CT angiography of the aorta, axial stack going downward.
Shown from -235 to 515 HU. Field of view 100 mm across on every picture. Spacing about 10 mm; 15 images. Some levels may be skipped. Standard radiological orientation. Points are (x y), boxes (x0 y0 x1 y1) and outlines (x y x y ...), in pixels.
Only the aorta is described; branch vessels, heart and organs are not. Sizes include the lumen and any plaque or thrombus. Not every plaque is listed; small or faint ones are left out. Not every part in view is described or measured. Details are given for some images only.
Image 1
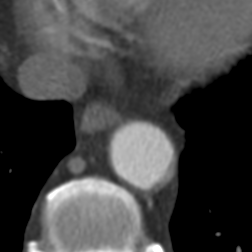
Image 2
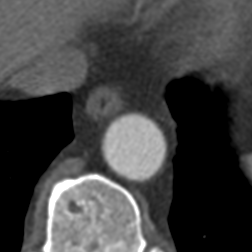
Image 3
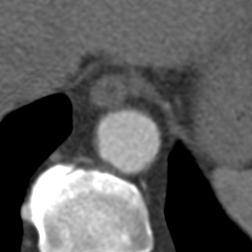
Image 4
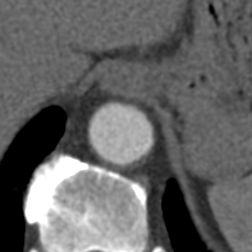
Image 2. Aorta (104 115 164 178): single lumen, without aneurysm or stenosis, measuring 26 by 24 mm.
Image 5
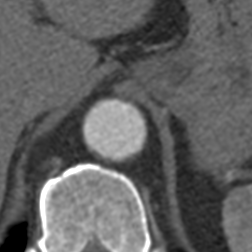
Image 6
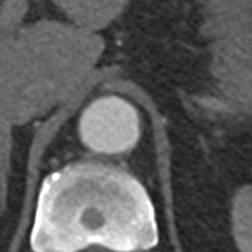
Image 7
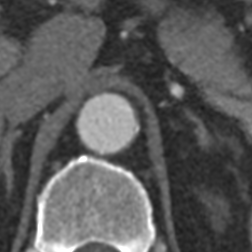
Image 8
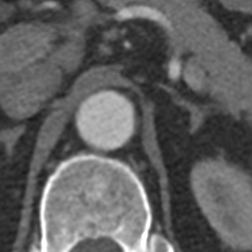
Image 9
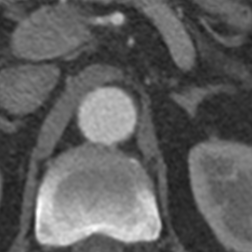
Image 9. Abdominal aorta (79 88 135 143): not aneurysmal, dissected or narrowed, 23 x 22 mm.
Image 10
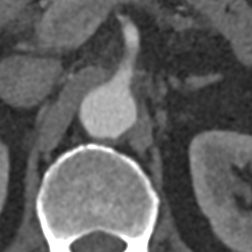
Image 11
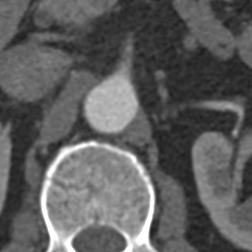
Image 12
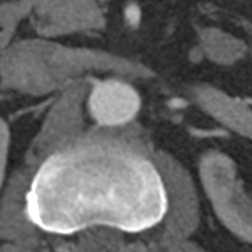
Image 12. Abdominal aorta (91 81 135 124): no aneurysm, dissection or stenosis, measuring 19 by 18 mm.
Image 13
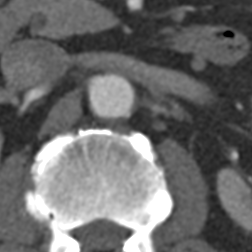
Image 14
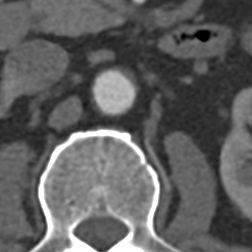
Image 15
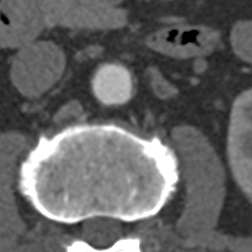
Image 15. Abdominal aorta (92 63 135 102): no aneurysm, dissection or stenosis, about 17 mm across. Contrast-filled lumen: (113 85).
Impression:
No aneurysm, dissection or stenosis on these images. Atherosclerosis, with non-calcified plaque or thrombus.